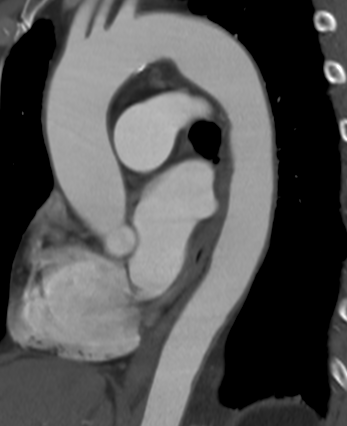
CT angiography, oblique sagittal view along the aortic arch.
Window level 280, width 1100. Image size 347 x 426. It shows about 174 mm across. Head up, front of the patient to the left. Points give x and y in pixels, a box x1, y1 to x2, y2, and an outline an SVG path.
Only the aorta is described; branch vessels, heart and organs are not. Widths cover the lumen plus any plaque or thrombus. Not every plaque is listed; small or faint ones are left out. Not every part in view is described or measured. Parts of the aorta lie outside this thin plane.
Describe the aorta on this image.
Aorta from the ascending part to the diaphragm: x1=46 y1=13 x2=276 y2=425
- finding: not aneurysmal, dissected or narrowed
- size: greatest width here about 31 mm
- non-calcified plaque or thrombus: (x=225, y=211); outline M231 162L234 170L231 182L228 184V164Z; (x=274, y=152)
- wall calcification: (x=140, y=68)